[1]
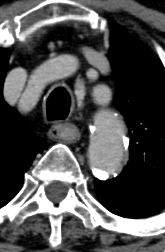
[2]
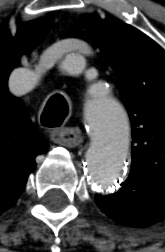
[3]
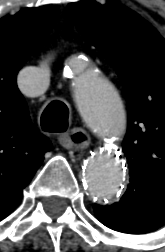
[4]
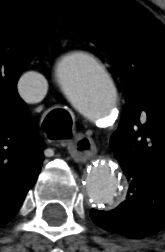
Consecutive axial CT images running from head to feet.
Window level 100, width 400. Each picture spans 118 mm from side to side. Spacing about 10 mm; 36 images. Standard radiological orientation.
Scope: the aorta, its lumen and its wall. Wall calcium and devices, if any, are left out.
Images 1-4 pass through the ascending aorta, aortic arch and descending aorta.
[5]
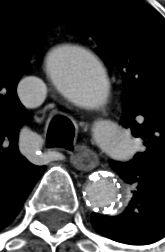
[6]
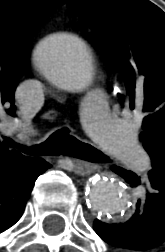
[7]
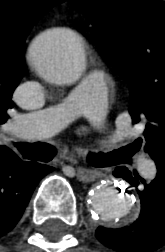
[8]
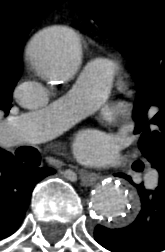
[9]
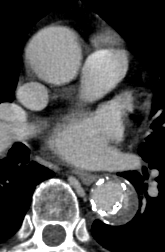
Images 5 to 9: ascending aorta and descending aorta.
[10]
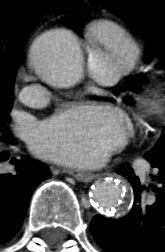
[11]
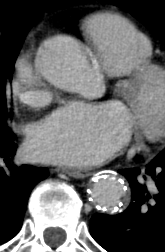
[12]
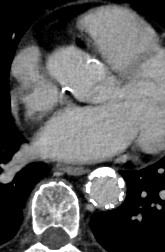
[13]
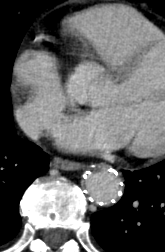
Images 10 to 13: ascending aorta and descending aorta.
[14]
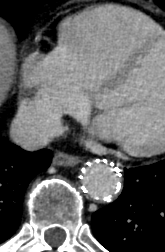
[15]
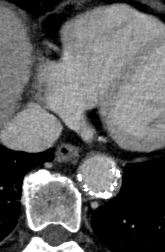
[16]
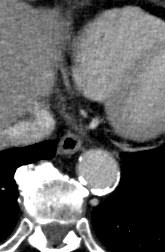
Images 14-16 pass through the descending aorta.
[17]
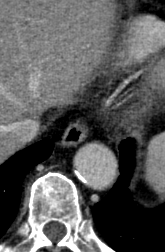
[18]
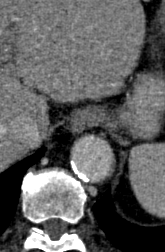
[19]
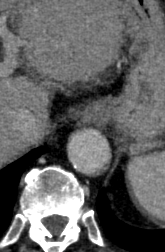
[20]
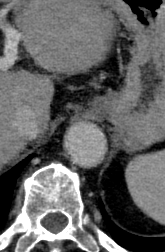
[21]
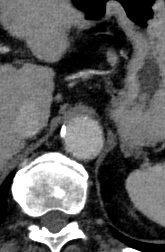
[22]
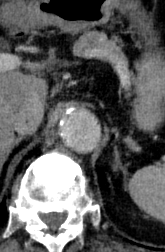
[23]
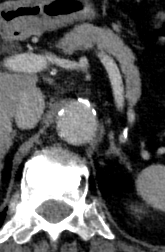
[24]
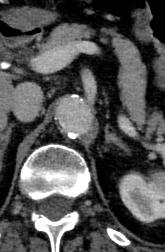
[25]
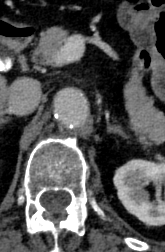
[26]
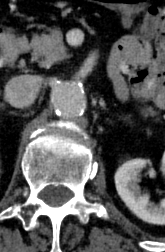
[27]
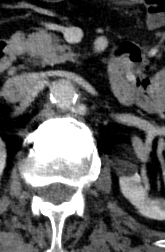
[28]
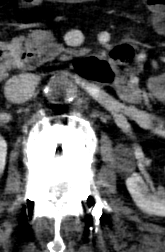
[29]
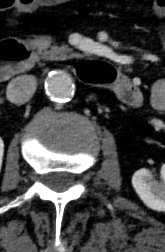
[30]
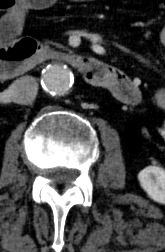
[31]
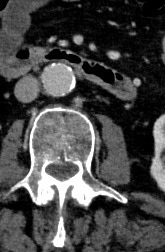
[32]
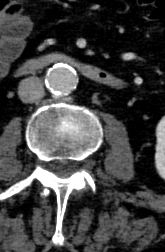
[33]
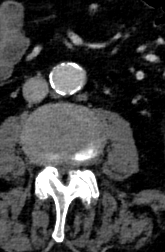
Images 29 to 33: abdominal aorta.
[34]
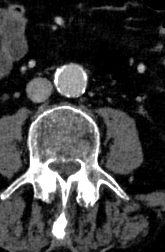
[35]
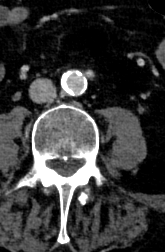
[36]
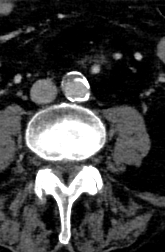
Images 34 to 36: abdominal aorta and aortic bifurcation.
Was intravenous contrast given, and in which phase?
Contrast-enhanced, venous phase. The aortic blood measures about 160 HU.